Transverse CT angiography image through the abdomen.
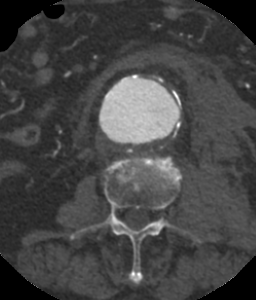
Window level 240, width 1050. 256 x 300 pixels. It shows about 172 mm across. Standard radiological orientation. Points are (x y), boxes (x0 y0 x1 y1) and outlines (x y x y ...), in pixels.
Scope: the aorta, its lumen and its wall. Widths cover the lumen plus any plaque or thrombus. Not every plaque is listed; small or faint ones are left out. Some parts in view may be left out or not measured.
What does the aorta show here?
Abdominal aorta (99 75 179 156): aneurysm, diameter about 55 mm. Lumen: outline (137 77 151 82 153 80 164 87 173 98 179 115 172 130 166 136 134 145 131 142 116 142 107 136 99 123 102 102 105 98 109 99 111 88 115 84 121 84 127 78). Non-calcified plaque or thrombus: outline (169 134 170 138 168 139 171 143 168 146 165 143 157 143 156 146 161 151 152 155 137 156 131 152 128 154 120 151 109 142 109 140 111 140 121 144 131 143 134 146 151 142 161 137 164 138), on the posterior side. Calcified plaque: (134 77), along the anterior wall.